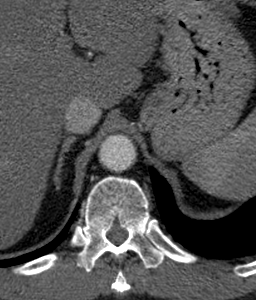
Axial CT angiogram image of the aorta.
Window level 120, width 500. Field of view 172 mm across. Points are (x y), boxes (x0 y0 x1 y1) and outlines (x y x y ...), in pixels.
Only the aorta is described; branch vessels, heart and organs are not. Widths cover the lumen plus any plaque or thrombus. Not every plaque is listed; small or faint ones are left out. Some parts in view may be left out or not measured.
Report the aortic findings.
Aorta (100 135 136 170): no aneurysm, dissection or stenosis, diameter about 25 mm.